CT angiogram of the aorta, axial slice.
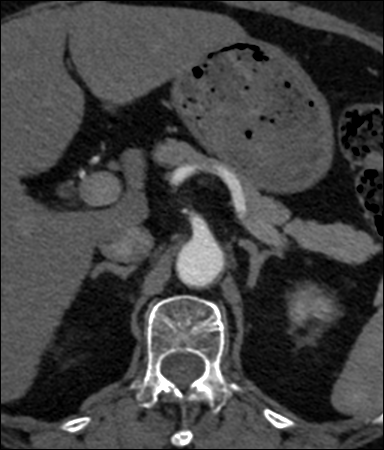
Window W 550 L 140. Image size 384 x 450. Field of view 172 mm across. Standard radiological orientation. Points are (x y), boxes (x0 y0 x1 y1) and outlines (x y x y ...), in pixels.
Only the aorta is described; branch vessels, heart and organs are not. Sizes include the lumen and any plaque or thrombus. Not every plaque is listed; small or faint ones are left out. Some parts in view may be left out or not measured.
Findings:
Aorta (177 237 222 285): single lumen, without aneurysm or stenosis, measuring 23 by 20 mm. Contrast-filled lumen: near 270 HU.
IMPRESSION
No aneurysm, dissection or stenosis here.